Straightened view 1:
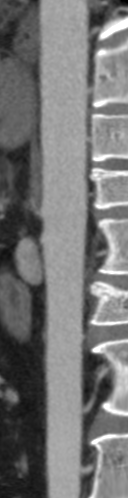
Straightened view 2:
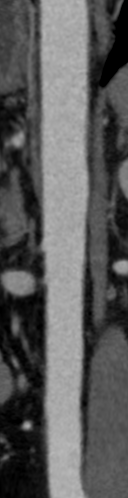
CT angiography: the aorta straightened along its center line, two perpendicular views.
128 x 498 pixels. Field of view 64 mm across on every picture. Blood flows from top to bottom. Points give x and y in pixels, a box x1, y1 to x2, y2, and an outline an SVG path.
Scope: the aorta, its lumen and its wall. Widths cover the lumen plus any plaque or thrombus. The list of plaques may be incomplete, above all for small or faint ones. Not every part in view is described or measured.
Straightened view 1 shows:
Aorta from the descending thoracic part to the abdominal part x1=41 y1=0 x2=86 y2=497: normal, greatest width here about 22 mm.
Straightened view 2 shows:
Aorta from the descending thoracic part to the abdominal part x1=42 y1=0 x2=86 y2=497: unremarkable, greatest width here about 22 mm.
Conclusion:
Normal aorta here.